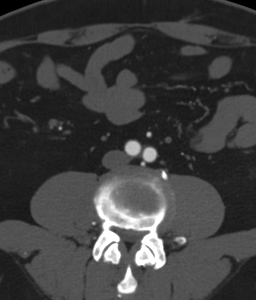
Axial CT angiography image of the lower abdomen.
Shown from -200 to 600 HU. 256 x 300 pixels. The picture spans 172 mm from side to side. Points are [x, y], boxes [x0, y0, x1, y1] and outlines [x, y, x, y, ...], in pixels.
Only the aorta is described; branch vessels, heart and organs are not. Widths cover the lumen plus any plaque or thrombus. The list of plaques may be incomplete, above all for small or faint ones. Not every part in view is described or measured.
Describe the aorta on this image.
Left iliac artery [149, 155]: no dissection or stenosis seen.